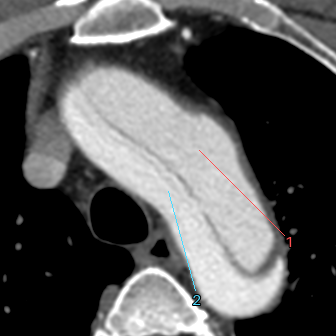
CT angiography of the upper chest, axial slice.
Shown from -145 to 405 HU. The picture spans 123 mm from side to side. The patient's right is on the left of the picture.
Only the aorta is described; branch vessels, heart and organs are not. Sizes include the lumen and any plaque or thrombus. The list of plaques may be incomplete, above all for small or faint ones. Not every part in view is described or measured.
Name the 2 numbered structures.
1. True lumen of the aortic arch.
2. False lumen of the aortic arch.
Dissection of the aortic arch.